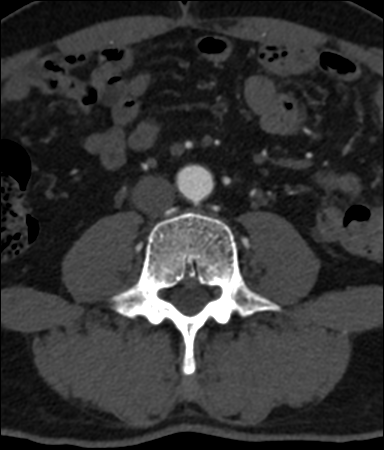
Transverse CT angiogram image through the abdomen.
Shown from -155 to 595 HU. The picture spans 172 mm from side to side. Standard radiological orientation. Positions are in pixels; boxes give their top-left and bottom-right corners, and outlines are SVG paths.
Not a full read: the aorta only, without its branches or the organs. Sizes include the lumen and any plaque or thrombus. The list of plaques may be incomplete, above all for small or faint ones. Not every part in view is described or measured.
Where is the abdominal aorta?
x1=179 y1=168 x2=210 y2=198.
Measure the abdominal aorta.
Measuring 15 by 14 mm.
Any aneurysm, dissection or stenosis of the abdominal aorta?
Single lumen, without aneurysm or stenosis.
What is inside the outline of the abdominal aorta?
Patent lumen: about 340 HU.